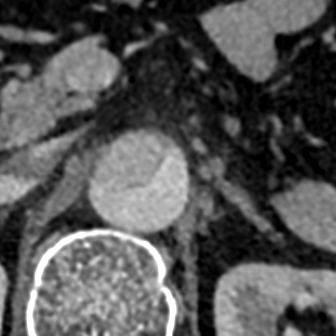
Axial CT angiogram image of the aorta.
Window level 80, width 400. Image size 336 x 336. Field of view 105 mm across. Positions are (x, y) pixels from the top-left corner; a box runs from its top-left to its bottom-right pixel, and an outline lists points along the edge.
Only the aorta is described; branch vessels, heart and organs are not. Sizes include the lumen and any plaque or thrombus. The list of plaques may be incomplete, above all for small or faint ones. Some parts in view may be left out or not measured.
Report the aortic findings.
Aorta outline (127, 134) (153, 136) (164, 145) (173, 145) (186, 162) (188, 191) (184, 207) (164, 227) (127, 229) (108, 221) (92, 205) (90, 180) (112, 145): dissection, with two lumens, about 30 mm across. True lumen: outline (128, 134) (153, 136) (160, 143) (165, 150) (156, 160) (160, 169) (147, 182) (99, 184) (95, 180) (99, 163) (110, 153) (112, 145) (121, 138) (126, 140), on the right anterior side. False lumen: (151, 204), along the posterior wall, near 160 HU.